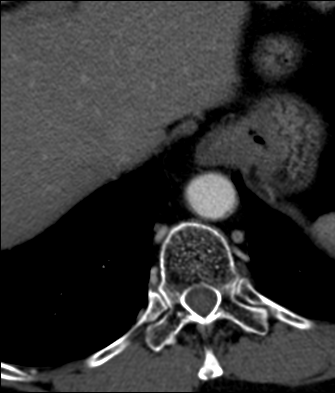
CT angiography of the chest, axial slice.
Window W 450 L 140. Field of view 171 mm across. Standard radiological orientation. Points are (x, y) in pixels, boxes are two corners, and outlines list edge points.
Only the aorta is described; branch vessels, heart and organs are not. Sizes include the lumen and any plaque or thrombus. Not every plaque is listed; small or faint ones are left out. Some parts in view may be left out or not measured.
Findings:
Descending thoracic aorta (187, 176)-(235, 216): not aneurysmal, dissected or narrowed, 26 x 21 mm.
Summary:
No aneurysm, dissection or stenosis here.